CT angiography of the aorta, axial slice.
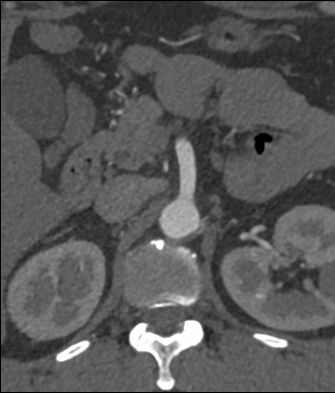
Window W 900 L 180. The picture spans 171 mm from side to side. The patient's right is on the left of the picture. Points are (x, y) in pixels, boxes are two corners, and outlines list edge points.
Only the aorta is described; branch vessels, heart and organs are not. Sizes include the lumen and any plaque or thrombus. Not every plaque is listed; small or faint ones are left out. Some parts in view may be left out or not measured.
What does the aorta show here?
Aorta: outline (181, 195) (189, 195) (192, 198) (198, 214) (198, 226) (190, 239) (175, 241) (162, 229) (160, 217) (164, 208)
- finding: not aneurysmal, dissected or narrowed
- size: 24 x 20 mm
- contrast-filled lumen: near 320 HU